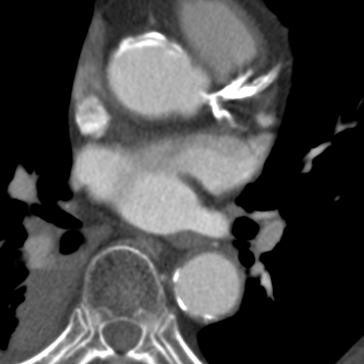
Axial CT angiogram image of the chest.
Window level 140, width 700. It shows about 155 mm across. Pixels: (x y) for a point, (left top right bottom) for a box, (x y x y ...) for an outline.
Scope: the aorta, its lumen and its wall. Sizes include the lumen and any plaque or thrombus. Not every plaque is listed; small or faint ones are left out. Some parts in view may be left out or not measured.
Findings:
Proximal ascending aorta (109 31 207 115): no dissection or stenosis seen; the true width is hard to judge on this cut, short axis about 34 mm (oblique cut). Contrast-filled lumen: outline (169 44 172 49 163 53 167 61 185 61 188 57 207 77 207 84 197 81 196 91 185 93 186 97 199 96 201 102 189 114 172 109 148 115 131 109 112 90 112 60 128 50), near 280 HU. Wall calcification: (156 35), along the anterior wall.
Descending aorta (169 248 238 319): no aneurysm, dissection or stenosis, about 30 mm across. Contrast-filled lumen: outline (206 253 215 253 229 261 235 268 238 279 234 303 223 313 216 315 196 315 194 310 189 311 188 300 191 296 189 294 184 297 180 291 184 282 183 267 195 257), about 270 HU. Non-calcified plaque or thrombus: outline (196 248 210 250 195 256 183 266 180 261 175 265 175 261 182 254), along the right anterior wall. Wall calcification: (181 304), on the right side; (208 316), along the posterior wall.
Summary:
No dissection or stenosis here. Atherosclerosis, with calcified and non-calcified wall material.